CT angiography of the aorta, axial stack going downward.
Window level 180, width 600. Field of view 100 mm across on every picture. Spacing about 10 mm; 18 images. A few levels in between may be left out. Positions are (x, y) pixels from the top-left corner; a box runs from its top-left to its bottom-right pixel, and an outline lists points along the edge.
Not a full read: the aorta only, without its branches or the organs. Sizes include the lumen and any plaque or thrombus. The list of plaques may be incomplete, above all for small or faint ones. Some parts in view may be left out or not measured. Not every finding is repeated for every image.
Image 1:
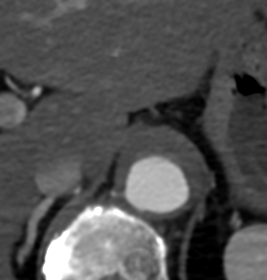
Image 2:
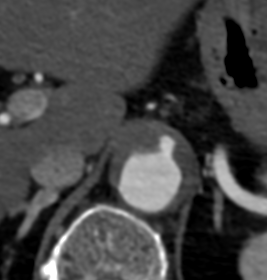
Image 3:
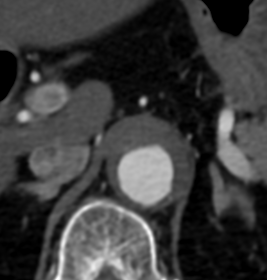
Image 1. Aorta outline (151, 136) (171, 137) (185, 144) (198, 159) (205, 177) (198, 201) (189, 210) (173, 217) (155, 217) (139, 212) (124, 199) (118, 188) (120, 157) (138, 139): non-enhancing thickening of the wall, measuring 33 by 30 mm. Patent lumen: (156, 185), taking 50% of the vessel's area. Wall thickening: (169, 150), nearly circumferential.
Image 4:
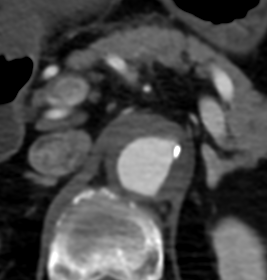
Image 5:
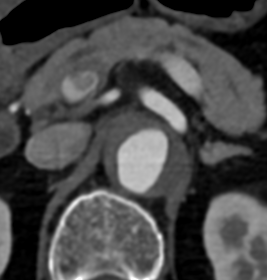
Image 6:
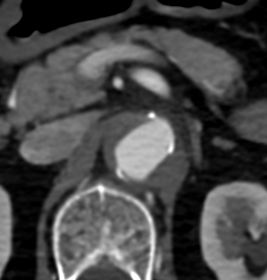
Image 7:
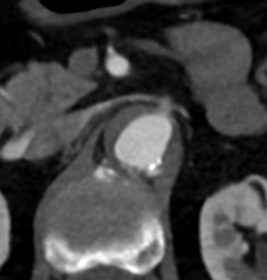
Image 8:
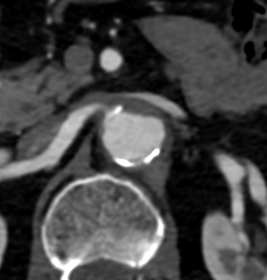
Image 5. Aorta outline (136, 118) (152, 119) (166, 125) (184, 152) (184, 173) (175, 186) (163, 194) (128, 194) (117, 190) (106, 176) (104, 150) (109, 133) (119, 123): non-enhancing thickening of the wall, measuring 31 by 29 mm. Patent lumen: (140, 160), 45% of the cross-section. Wall thickening: (173, 168), around most of the circumference.
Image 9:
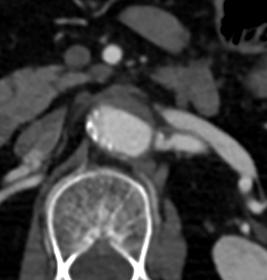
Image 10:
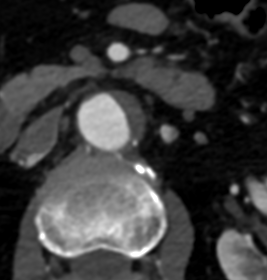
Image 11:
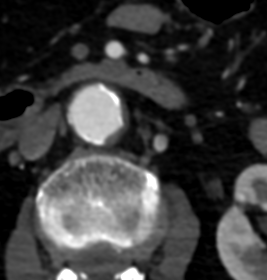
Image 9. Abdominal aorta outline (114, 94) (131, 94) (150, 111) (160, 134) (160, 142) (142, 156) (104, 154) (83, 131) (84, 117) (92, 105): wider than usual, measuring 29 by 23 mm. Patent lumen: (123, 131). Non-calcified plaque or thrombus: (128, 103), along the left anterior wall.
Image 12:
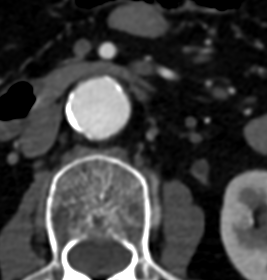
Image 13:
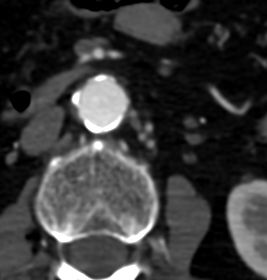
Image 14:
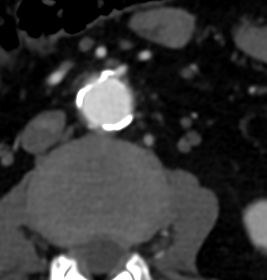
Image 12. Abdominal aorta outline (99, 76) (109, 76) (119, 85) (128, 102) (128, 116) (117, 131) (101, 138) (85, 138) (66, 123) (63, 102) (74, 87): no aneurysm, dissection or stenosis, measuring 25 by 22 mm. Patent lumen: (98, 109). Wall calcification: (73, 122), on the right side.
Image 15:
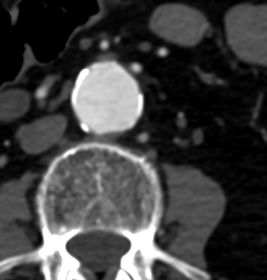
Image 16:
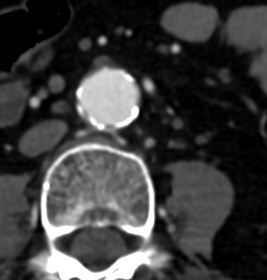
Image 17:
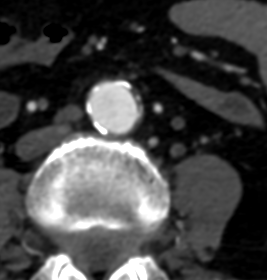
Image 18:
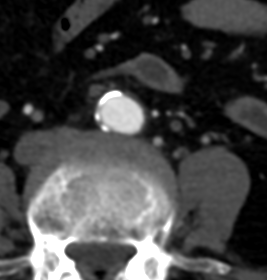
Image 15. Abdominal aorta outline (97, 62) (115, 62) (135, 80) (144, 98) (144, 106) (132, 129) (85, 133) (79, 127) (79, 118) (72, 109) (72, 91) (79, 73): wider than usual, about 27 mm across. Wall calcification: (84, 72), on the right anterior side; (84, 127), along the right posterior wall; (140, 98), on the left side.
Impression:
Non-enhancing wall thickening of the aorta, seen from images 1 to 6. Mild dilatation of the aorta, seen from images 7 to 15. Calcified and non-calcified wall material.